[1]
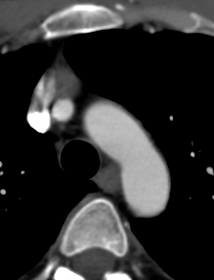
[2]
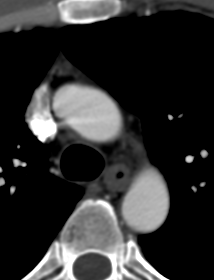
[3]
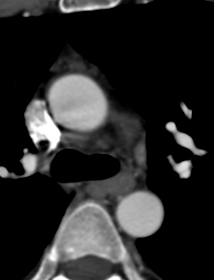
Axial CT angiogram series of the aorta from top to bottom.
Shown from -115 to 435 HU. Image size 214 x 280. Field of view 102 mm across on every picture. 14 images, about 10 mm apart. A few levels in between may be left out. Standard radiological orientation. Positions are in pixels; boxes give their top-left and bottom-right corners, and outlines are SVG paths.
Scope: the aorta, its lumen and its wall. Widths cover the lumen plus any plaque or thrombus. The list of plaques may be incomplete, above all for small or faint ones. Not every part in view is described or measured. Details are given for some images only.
Image 3. Ascending aorta x1=49 y1=75 x2=105 y2=128: normal, short axis about 24 mm (oblique cut). Descending aorta x1=118 y1=193 x2=161 y2=234: unremarkable, 21 x 20 mm.
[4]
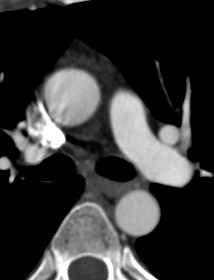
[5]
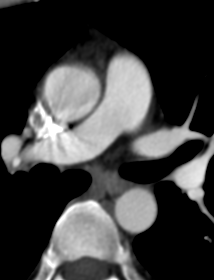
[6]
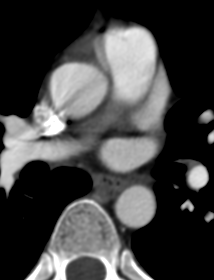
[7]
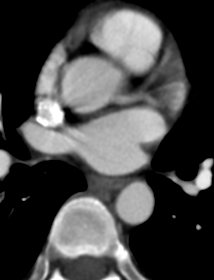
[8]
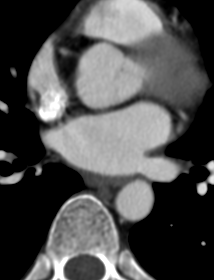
Image 7. Ascending aorta x1=63 y1=59 x2=119 y2=111: unremarkable, short axis about 25 mm (oblique cut). Descending aorta x1=118 y1=182 x2=152 y2=222: unremarkable, 20 x 16 mm.
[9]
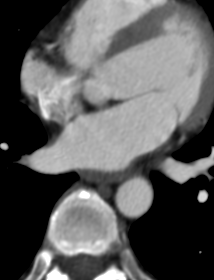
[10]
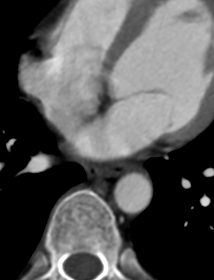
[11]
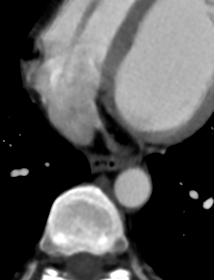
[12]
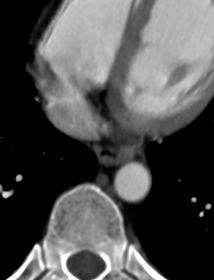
Image 11. Descending aorta x1=116 y1=169 x2=149 y2=205: normal, 18 x 16 mm.
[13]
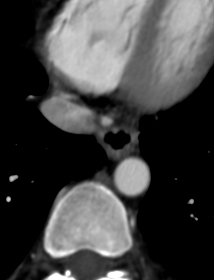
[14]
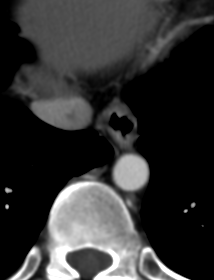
Image 13. Aorta x1=116 y1=160 x2=147 y2=194: normal, measuring 17 by 15 mm.
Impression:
In the parts described, normal aorta on these images.